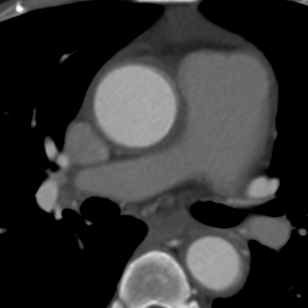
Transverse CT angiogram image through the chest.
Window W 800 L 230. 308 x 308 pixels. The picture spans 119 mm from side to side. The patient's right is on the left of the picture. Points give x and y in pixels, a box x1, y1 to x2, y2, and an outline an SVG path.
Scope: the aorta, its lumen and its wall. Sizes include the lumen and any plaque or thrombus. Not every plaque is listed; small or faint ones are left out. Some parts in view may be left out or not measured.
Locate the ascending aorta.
x1=94 y1=65 x2=176 y2=146.
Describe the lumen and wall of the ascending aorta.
Patent lumen: about 340 HU.
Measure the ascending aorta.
Measuring 32 by 31 mm.
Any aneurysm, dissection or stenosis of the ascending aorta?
No aneurysm, dissection or stenosis.
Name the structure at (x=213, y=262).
Patent lumen of the descending thoracic aorta.
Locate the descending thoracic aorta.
x1=187 y1=237 x2=238 y2=289.
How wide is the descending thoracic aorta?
Measuring 22 by 19 mm.
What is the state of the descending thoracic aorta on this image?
No aneurysm, dissection or stenosis.
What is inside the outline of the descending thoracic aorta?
Patent lumen: about 340 HU.